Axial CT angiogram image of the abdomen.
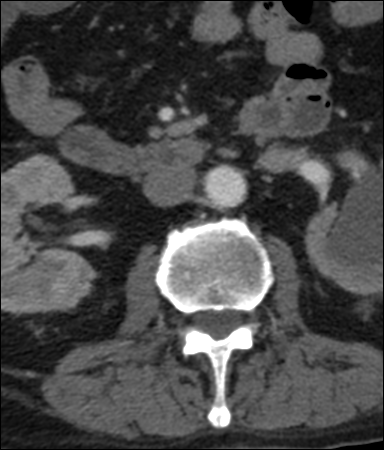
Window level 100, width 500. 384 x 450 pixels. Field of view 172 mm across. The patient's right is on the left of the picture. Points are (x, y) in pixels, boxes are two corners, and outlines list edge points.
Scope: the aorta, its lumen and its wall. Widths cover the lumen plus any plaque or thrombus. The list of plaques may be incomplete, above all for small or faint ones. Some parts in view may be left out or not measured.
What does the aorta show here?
Abdominal aorta: (207, 168)-(243, 206)
- finding: single lumen, without aneurysm or stenosis
- size: about 17 mm across
- contrast-filled lumen: about 200 HU